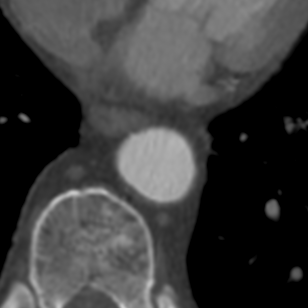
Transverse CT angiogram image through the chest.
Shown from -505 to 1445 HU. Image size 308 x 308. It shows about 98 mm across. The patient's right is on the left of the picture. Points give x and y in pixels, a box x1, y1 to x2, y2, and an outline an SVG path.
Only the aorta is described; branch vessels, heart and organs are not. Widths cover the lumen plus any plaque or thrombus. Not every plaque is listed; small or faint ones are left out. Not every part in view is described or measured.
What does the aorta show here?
Descending thoracic aorta x1=117 y1=128 x2=194 y2=202: single lumen, without aneurysm or stenosis, measuring 26 by 23 mm.